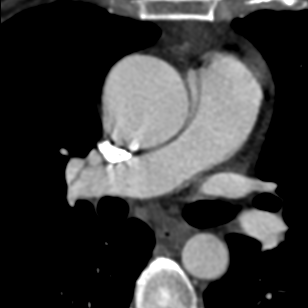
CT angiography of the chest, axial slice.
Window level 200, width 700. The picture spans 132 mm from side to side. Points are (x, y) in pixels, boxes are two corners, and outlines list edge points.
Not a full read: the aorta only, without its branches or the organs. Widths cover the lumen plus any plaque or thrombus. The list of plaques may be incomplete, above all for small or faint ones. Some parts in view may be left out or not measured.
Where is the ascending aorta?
Outline (133, 55) (152, 56) (171, 66) (183, 81) (190, 102) (191, 116) (174, 135) (157, 146) (141, 146) (136, 141) (120, 138) (111, 132) (105, 121) (103, 96) (106, 80) (117, 63).
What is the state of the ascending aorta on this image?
Slightly wide (borderline), with no dissection or stenosis.
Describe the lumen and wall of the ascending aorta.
Contrast-filled lumen: near 340 HU.
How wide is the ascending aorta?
About 38 mm across.
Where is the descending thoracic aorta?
Outline (195, 235) (212, 235) (226, 249) (226, 266) (215, 277) (198, 277) (184, 267) (184, 246).
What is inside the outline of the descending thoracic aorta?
Contrast-filled lumen: about 310 HU.
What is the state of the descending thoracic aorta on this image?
Normal.
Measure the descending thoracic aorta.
20 x 18 mm.